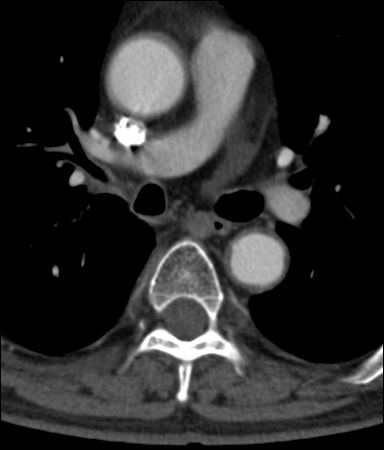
CT angiography of the chest, axial slice.
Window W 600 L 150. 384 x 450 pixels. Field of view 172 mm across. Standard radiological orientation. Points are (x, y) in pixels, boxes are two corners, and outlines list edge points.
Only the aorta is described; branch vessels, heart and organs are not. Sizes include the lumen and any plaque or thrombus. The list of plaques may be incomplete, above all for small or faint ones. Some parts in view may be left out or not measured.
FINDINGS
Ascending aorta (108, 38)-(183, 114): not aneurysmal, dissected or narrowed, diameter about 34 mm.
Descending thoracic aorta (225, 227)-(288, 290): single lumen, without aneurysm or stenosis, measuring 29 by 29 mm. Lumen: outline (250, 233) (272, 237) (284, 251) (281, 273) (268, 285) (260, 286) (240, 281) (231, 269) (231, 252) (234, 245) (240, 237), about 270 HU. Non-calcified plaque or thrombus: (266, 231), along the anterior wall.
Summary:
No aneurysm, dissection or stenosis here. Atherosclerosis, with non-calcified plaque or thrombus.